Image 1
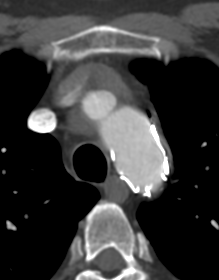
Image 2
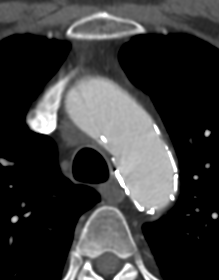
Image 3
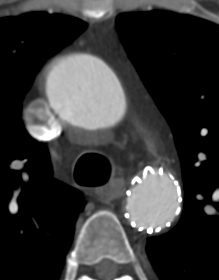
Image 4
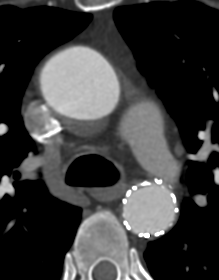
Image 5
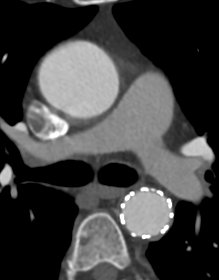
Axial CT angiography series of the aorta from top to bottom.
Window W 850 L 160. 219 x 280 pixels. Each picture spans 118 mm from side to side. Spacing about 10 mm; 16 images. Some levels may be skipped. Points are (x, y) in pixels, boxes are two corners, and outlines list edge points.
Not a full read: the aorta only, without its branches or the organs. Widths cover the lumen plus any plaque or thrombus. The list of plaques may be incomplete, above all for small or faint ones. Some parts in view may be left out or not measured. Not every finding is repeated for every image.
Image 3. Ascending aorta (46, 55)-(125, 128): borderline in width, below aneurysm size; no dissection or stenosis, about 37 mm wide, cut at a slant. Descending aorta (127, 172)-(179, 227): single lumen, without aneurysm or stenosis, about 30 mm across. A stent is in place; its struts show as bright spots around the lumen.
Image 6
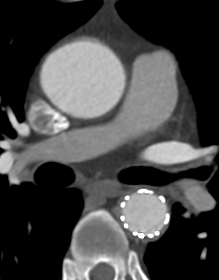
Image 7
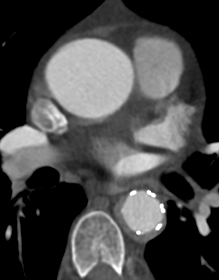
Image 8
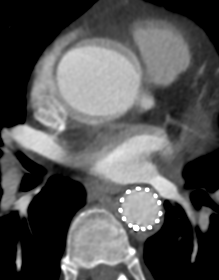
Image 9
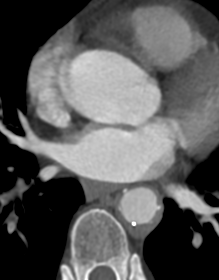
Image 6. Proximal ascending aorta (41, 41)-(123, 117): wider than usual, about 43 mm across. Descending aorta (122, 192)-(166, 234): no aneurysm, dissection or stenosis, measuring 25 by 23 mm. Bright stent struts ring the lumen.
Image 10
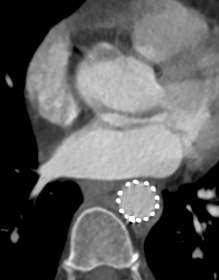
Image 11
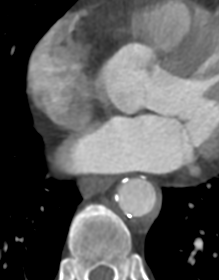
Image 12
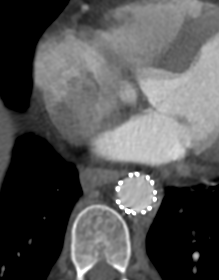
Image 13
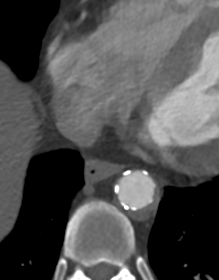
Image 11. Descending aorta (112, 179)-(162, 232): not aneurysmal, dissected or narrowed, about 28 mm across. Patent lumen: (136, 197), on the anterior side. Non-calcified plaque or thrombus: (139, 225), along the posterior wall; (159, 199), on the left side.
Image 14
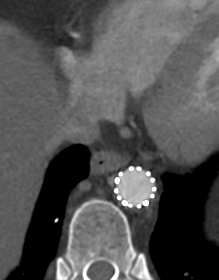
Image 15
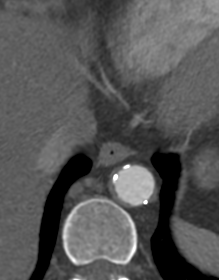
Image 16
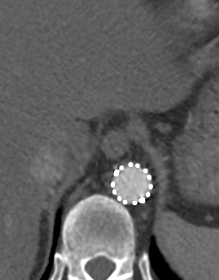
Image 15. Descending aorta (116, 167)-(153, 204): single lumen, without aneurysm or stenosis, 21 x 20 mm.
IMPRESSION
Mild dilatation of the ascending aorta, seen from images 4 to 7. No dissection or stenosis on these images. Atherosclerosis, with non-calcified plaque or thrombus.